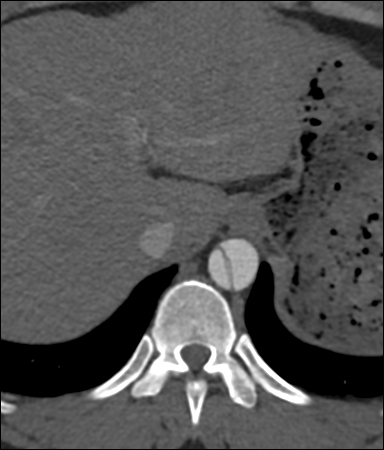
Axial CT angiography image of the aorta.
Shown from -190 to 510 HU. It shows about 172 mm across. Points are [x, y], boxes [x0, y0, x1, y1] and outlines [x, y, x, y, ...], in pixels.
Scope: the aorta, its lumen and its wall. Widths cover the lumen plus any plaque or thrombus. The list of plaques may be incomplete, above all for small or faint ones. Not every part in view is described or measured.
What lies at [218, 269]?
True lumen of the aorta.
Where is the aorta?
[209, 240, 257, 287].
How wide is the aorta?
Measuring 23 by 21 mm.
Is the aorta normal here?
Dissected, with a true and a false lumen.
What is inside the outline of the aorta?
True lumen: [218, 269], on the right side. False lumen: outline [230, 240, 243, 240, 248, 243, 257, 257, 252, 278, 243, 287, 234, 287, 233, 284, 230, 259, 225, 252, 225, 243], on the left side, about 280 HU.